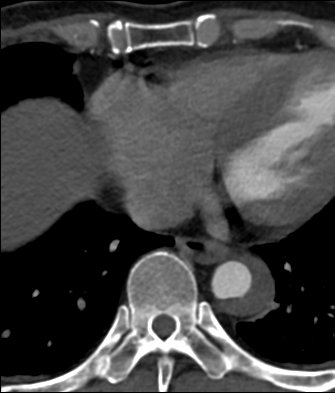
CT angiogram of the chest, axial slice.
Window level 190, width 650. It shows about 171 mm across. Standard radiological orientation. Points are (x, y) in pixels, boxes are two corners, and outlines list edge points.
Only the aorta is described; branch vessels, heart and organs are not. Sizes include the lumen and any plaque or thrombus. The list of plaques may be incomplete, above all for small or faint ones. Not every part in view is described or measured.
Aorta:
Descending thoracic aorta outline (240, 254) (255, 255) (268, 269) (274, 294) (260, 312) (225, 313) (212, 304) (214, 292) (212, 281) (216, 270): non-enhancing wall thickening beside a narrowed lumen, measuring 33 by 31 mm. Patent lumen: outline (227, 262) (237, 262) (245, 266) (251, 276) (251, 281) (243, 295) (219, 298) (215, 294) (212, 281) (216, 270), along the right anterior wall, 40% of the cross-section. Wall thickening: (258, 295), along the left posterior wall, about 50 HU.
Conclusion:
Non-enhancing wall thickening of the descending thoracic aorta.